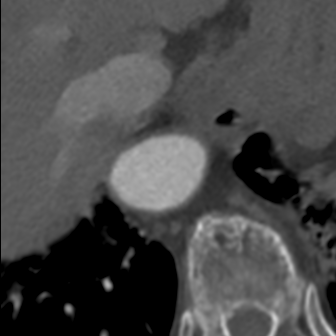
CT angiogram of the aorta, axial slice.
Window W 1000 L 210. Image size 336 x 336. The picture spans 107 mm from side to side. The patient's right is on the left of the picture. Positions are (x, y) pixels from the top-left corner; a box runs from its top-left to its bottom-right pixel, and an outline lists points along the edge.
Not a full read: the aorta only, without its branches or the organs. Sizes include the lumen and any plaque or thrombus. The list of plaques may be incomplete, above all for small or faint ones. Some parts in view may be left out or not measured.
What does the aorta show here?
Aorta: (109, 133)-(207, 212)
- finding: single lumen, without aneurysm or stenosis
- size: about 24 mm wide, cut at a slant